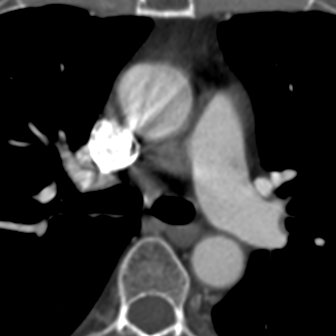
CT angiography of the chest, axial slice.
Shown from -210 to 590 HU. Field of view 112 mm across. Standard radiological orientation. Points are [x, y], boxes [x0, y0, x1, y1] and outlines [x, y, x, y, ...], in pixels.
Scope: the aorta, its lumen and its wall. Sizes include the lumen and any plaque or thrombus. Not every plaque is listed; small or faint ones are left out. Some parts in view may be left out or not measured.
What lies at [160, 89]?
Contrast-filled lumen of the ascending aorta.
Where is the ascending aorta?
[118, 65, 191, 140].
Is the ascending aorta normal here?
Normal.
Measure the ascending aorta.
Diameter about 25 mm.
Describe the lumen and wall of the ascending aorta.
Contrast-filled lumen: about 330 HU.
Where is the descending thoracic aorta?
[192, 236, 242, 285].
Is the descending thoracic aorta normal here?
Normal.
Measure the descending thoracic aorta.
Measuring 17 by 17 mm.
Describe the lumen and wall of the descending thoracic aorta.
Contrast-filled lumen: near 300 HU.